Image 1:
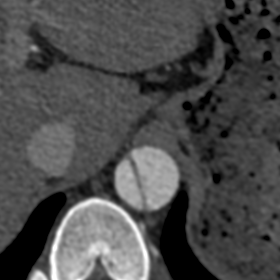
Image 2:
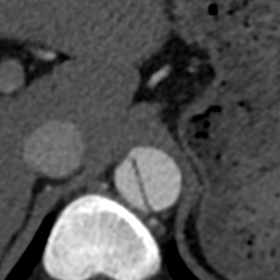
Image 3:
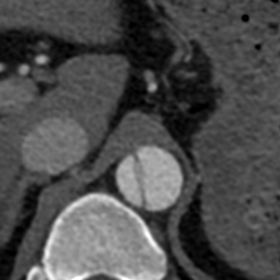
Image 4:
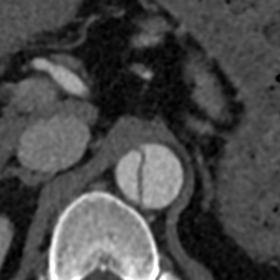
Consecutive axial CT angiography images running from head to feet.
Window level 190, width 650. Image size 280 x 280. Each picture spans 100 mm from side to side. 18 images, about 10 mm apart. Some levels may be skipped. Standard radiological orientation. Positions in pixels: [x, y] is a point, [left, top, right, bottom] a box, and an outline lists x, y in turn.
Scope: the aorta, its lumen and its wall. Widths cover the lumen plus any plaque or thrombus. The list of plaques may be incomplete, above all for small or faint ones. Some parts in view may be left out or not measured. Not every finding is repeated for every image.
Image 1. Aorta [117, 148, 177, 207]: dissection, with two lumens, diameter about 22 mm. True lumen: [127, 186], on the right side. False lumen: [158, 176], along the left wall, about 280 HU.
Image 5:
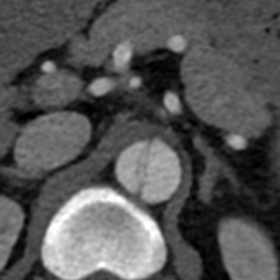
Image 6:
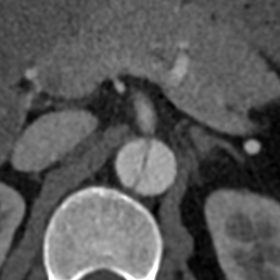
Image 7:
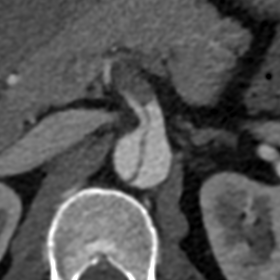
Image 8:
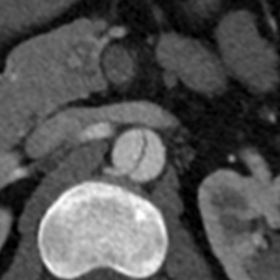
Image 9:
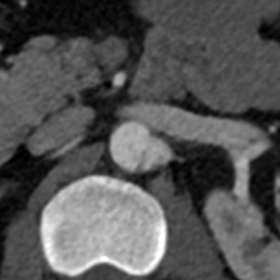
Image 7. Abdominal aorta [115, 132, 168, 186]: dissection, about 20 mm across. True lumen: [126, 158], on the right side. False lumen: [156, 160], on the left side, near 280 HU.
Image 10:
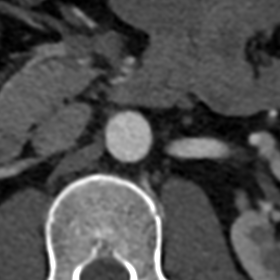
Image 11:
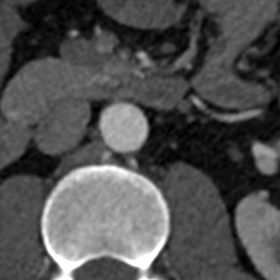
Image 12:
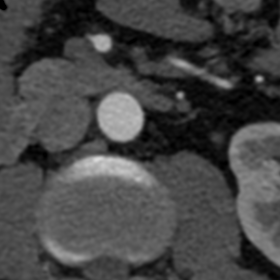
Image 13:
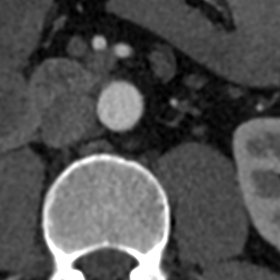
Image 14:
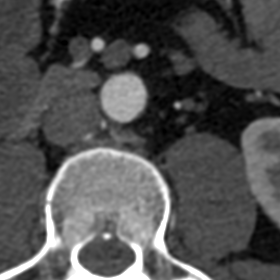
Image 13. Abdominal aorta [98, 82, 140, 128]: not aneurysmal, dissected or narrowed, 17 x 15 mm.
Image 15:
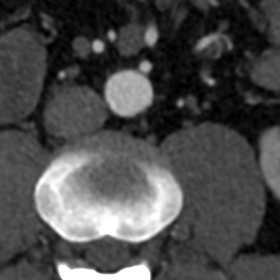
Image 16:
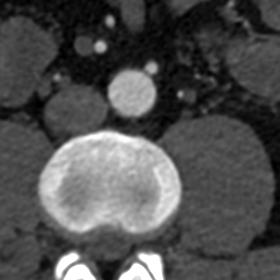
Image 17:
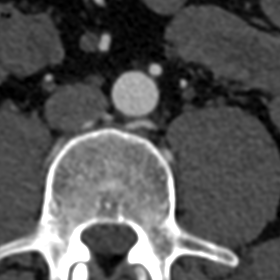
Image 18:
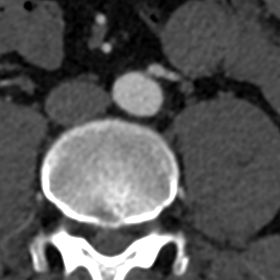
Image 18. Abdominal aorta [115, 72, 161, 115]: no aneurysm, dissection or stenosis, 18 x 14 mm.
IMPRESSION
Dissection of the aorta, seen from images 1 to 9, widest on image 4 (short axis about 22 mm).